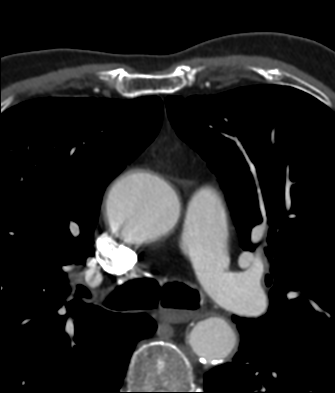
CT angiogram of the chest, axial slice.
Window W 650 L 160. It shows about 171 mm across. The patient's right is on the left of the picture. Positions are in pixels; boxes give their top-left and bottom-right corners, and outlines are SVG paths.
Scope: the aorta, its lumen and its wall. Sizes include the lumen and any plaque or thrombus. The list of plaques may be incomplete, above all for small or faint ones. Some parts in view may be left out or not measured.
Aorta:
Ascending aorta x1=107 y1=174 x2=178 y2=240: borderline calibre; not dissected or narrowed, measuring 37 by 34 mm. Patent lumen: near 280 HU.
Descending aorta x1=185 y1=313 x2=237 y2=366: no aneurysm, dissection or stenosis, measuring 27 by 27 mm. Patent lumen: outline M210 318H219L230 328L233 344L224 357L209 361L201 358L194 350L189 335L199 322Z, near 280 HU. Non-calcified wall material: (x=189, y=330), on the right anterior side; outline M186 339L189 340L193 350L199 356L197 361L187 351Z, on the right posterior side; outline M207 313L226 317L236 330V349L228 359L225 357L234 344L231 328L217 316L199 321L197 325L192 323L197 317Z, along the left anterior wall. Wall calcification: (x=202, y=360), along the posterior wall.
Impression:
Borderline calibre of the ascending aorta. Atherosclerosis, with calcified plaque and non-calcified plaque or thrombus.